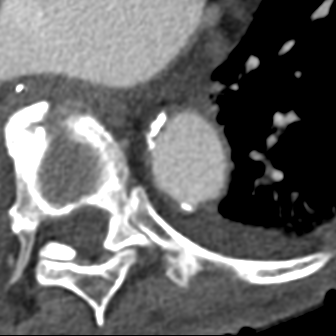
Axial CT angiogram image of the chest.
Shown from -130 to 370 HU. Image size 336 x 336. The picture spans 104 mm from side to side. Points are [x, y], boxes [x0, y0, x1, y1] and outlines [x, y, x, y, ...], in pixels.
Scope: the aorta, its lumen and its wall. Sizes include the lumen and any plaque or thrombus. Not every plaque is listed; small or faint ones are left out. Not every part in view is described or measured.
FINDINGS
Descending aorta [144, 110, 224, 207]: single lumen, without aneurysm or stenosis, short axis about 23 mm (oblique cut). Patent lumen: about 210 HU. Wall calcification: [157, 124], along the right anterior wall; [186, 207], along the posterior wall.
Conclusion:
No aneurysm, dissection or stenosis here. Atherosclerosis, with aortic wall calcification.